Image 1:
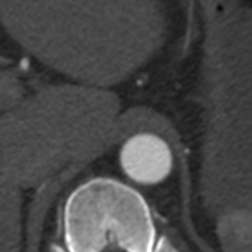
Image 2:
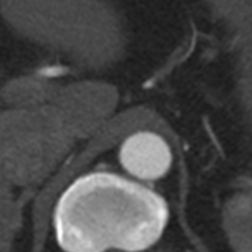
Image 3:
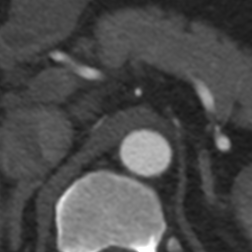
CT angiography of the aorta, axial stack going downward.
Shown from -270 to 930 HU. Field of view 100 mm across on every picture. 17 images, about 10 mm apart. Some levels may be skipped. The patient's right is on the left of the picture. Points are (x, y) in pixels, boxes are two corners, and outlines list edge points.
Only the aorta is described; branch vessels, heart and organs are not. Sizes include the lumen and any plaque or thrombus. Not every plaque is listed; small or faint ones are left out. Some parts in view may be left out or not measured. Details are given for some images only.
Image 2. Aorta (120, 131)-(170, 184): unremarkable, 21 x 19 mm.
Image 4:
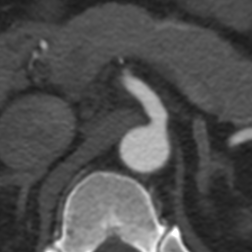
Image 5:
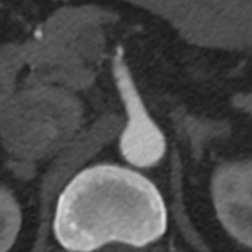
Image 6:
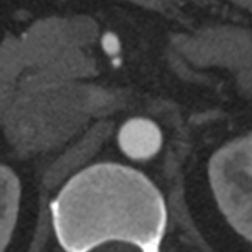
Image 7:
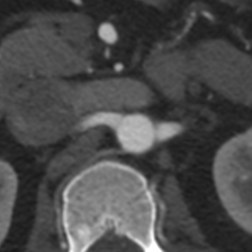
Image 7. Abdominal aorta (110, 114)-(163, 152): normal, about 16 mm wide, cut at a slant.
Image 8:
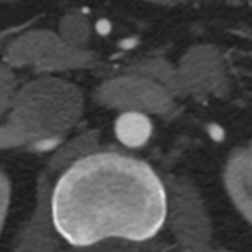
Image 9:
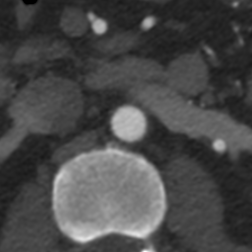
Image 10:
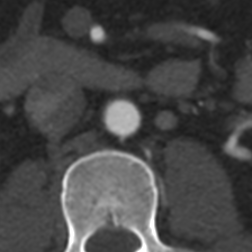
Image 9. Abdominal aorta (112, 106)-(146, 140): unremarkable, about 14 mm across.
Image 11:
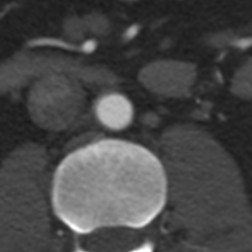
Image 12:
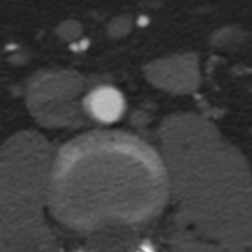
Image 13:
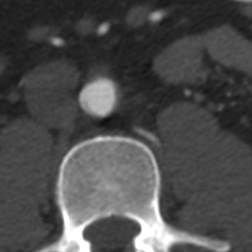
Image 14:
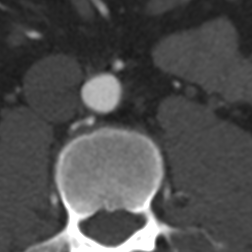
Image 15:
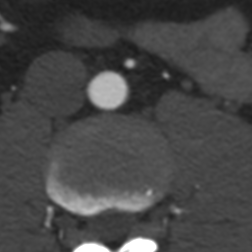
Image 13. Abdominal aorta (80, 79)-(116, 115): normal, about 15 mm across.
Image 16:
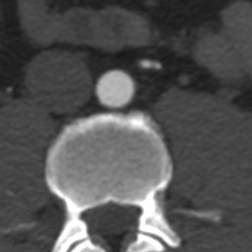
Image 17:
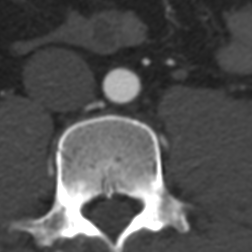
Image 17. Abdominal aorta (103, 69)-(139, 101): normal, 15 x 13 mm.
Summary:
Normal aorta on these images.